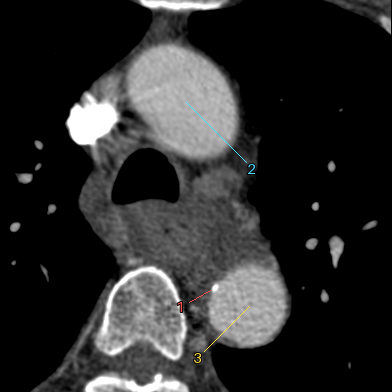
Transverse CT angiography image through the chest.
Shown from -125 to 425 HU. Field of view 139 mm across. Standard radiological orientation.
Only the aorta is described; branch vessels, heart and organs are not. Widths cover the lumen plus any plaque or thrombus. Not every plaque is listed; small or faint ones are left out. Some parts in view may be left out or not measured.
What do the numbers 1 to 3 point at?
1. Calcified plaque in the descending thoracic aorta.
2. Patent lumen of the ascending aorta.
3. Patent lumen of the descending thoracic aorta.
No aneurysm, dissection or stenosis here. Atherosclerosis, with calcified plaque.